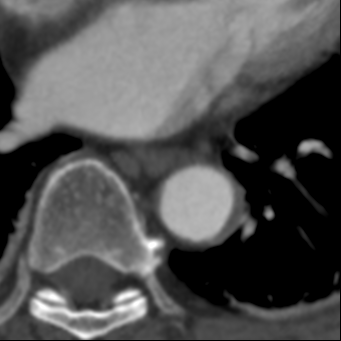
Transverse CT angiogram image through the chest.
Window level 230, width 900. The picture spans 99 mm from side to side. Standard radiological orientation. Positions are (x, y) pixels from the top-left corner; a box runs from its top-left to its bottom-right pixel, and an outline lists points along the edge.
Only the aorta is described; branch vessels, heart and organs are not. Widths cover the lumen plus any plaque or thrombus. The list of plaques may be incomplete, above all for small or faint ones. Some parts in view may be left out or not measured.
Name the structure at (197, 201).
Patent lumen of the descending thoracic aorta.
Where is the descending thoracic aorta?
(162, 167)-(246, 241).
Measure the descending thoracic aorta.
25 x 22 mm.
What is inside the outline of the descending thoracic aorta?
Patent lumen: near 400 HU. Non-calcified plaque or thrombus: outline (233, 179) (244, 190) (246, 211) (232, 232) (221, 235) (233, 207), on the left side, near 80 HU.
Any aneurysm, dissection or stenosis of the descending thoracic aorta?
Not aneurysmal, dissected or narrowed.